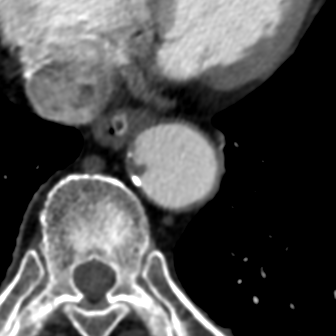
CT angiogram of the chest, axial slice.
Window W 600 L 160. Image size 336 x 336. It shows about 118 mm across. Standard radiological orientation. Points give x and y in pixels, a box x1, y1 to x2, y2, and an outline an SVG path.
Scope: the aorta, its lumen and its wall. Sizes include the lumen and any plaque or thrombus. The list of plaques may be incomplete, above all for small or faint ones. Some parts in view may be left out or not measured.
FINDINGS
Descending thoracic aorta outline M164 119H180L196 126L206 136L214 153V179L210 189L201 198L181 206H166L146 196L129 179L123 163V154L137 136L147 126Z: wider than usual, about 31 mm across. Non-calcified wall material: (x=141, y=168), on the right side. Wall calcification: (x=136, y=180), on the right side.
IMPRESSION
Mild dilatation of the descending thoracic aorta. Calcified plaque and non-calcified plaque or thrombus.